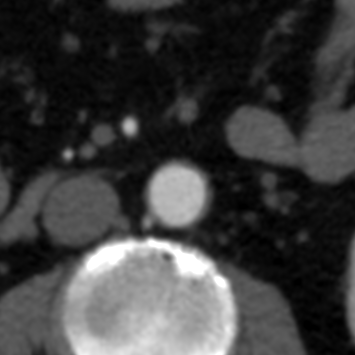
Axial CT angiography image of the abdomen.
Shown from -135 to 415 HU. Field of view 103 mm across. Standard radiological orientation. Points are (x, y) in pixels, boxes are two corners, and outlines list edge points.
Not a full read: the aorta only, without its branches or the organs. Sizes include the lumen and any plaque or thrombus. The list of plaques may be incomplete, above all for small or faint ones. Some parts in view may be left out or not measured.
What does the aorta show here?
Abdominal aorta (151, 167)-(203, 223): no aneurysm, dissection or stenosis, 17 x 15 mm.